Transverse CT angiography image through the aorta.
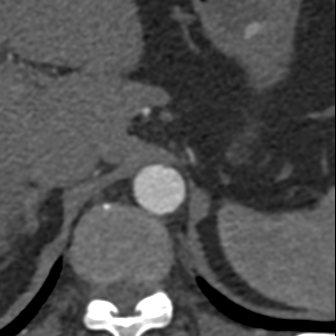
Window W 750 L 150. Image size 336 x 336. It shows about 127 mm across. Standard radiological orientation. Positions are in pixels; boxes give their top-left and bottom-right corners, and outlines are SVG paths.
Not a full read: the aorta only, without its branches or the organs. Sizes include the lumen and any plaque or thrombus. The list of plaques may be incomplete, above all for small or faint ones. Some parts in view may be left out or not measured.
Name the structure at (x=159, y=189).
Lumen of the aorta.
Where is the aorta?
Outline M148 166L169 168L182 181V199L169 212H152L135 193V179Z.
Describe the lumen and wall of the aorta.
Lumen: near 280 HU.
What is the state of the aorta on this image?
Normal.
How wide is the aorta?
Diameter about 18 mm.